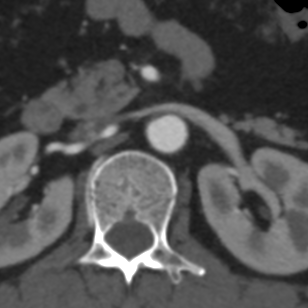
Axial CT angiography image of the abdomen.
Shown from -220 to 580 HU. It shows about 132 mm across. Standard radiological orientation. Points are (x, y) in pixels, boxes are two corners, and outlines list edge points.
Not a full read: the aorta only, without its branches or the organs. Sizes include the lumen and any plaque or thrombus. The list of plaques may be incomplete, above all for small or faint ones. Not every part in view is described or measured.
FINDINGS
Abdominal aorta (148, 116)-(185, 151): not aneurysmal, dissected or narrowed, about 16 mm across.
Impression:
No aneurysm, dissection or stenosis here.